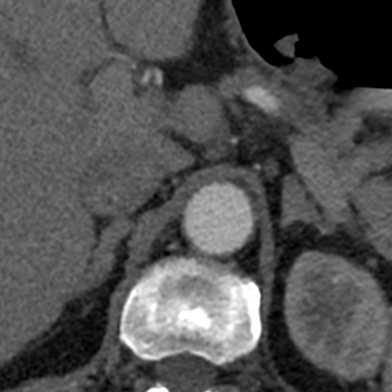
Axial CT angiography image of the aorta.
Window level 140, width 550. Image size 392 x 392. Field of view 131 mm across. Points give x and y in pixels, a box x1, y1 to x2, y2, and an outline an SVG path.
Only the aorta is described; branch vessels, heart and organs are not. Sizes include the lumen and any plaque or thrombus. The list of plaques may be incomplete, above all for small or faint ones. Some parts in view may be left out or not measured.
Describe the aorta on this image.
Aorta x1=182 y1=183 x2=255 y2=256: no aneurysm, dissection or stenosis, diameter about 25 mm. Patent lumen: outline M212 185H229L240 191L249 207V232L231 250H204V243L196 244L186 226L188 205L204 187Z, near 210 HU.